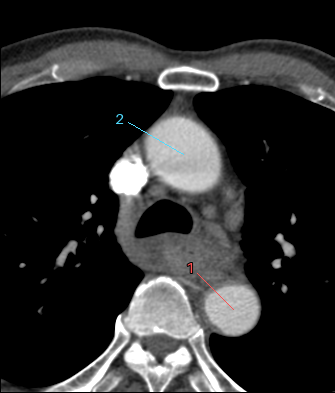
CT angiogram of the chest, axial slice.
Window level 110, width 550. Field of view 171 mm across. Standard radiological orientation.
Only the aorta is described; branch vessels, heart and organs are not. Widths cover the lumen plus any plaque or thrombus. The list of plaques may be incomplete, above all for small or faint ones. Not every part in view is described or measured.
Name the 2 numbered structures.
1. Patent lumen of the descending thoracic aorta.
2. Patent lumen of the ascending aorta.
No aneurysm, dissection or stenosis here.